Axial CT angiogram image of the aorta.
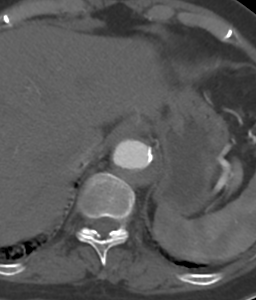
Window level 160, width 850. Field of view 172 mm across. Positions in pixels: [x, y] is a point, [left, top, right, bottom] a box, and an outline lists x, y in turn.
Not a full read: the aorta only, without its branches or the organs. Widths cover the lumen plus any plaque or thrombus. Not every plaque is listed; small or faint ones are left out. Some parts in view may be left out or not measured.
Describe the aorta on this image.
Aorta outline [123, 140, 137, 140, 151, 148, 153, 169, 150, 175, 143, 181, 127, 181, 118, 172, 113, 161, 113, 154, 116, 146]: dissected, with a true and a false lumen, 30 x 27 mm. True lumen: [130, 154], along the right anterior wall. False lumen: [136, 175], along the posterior wall, near 70 HU.